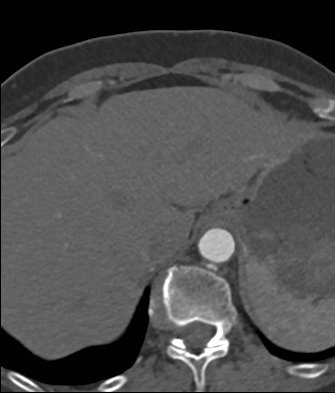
Axial CT angiogram image of the aorta.
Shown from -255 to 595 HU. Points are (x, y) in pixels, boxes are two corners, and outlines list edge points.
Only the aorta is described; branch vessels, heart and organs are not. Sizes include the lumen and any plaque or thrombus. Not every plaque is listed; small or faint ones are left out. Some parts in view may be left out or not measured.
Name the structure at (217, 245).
Contrast-filled lumen of the aorta.
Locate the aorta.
(199, 229)-(233, 261).
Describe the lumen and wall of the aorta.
Contrast-filled lumen: about 360 HU.
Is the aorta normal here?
No aneurysm, dissection or stenosis.